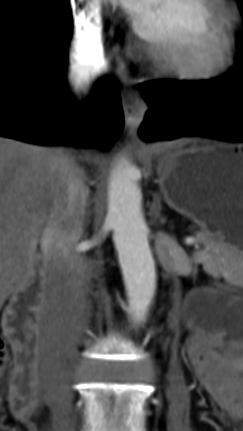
Coronal CT angiogram reformat of the abdominal aorta.
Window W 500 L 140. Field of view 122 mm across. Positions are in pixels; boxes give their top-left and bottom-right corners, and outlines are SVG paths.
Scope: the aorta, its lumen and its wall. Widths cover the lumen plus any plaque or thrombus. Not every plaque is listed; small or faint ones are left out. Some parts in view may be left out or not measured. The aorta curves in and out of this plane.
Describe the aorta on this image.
Abdominal aorta outline M119 163H128L137 175L133 181L139 191V212L147 231L145 234L147 247L154 271L151 297L141 317H136L132 312L128 284L114 238L115 231L106 221L109 212V186Z: no aneurysm, dissection or stenosis, only partly in this plane.